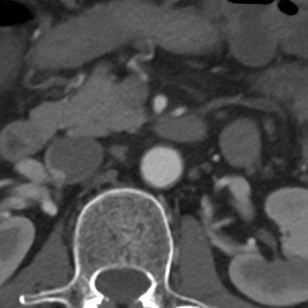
Axial CT angiography image of the abdomen.
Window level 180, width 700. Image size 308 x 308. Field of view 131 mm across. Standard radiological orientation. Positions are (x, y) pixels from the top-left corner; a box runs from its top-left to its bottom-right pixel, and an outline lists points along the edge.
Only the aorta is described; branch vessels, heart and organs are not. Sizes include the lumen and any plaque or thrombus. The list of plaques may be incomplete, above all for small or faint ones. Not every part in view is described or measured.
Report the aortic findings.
Abdominal aorta: (142, 148)-(181, 185)
- finding: no aneurysm, dissection or stenosis
- size: measuring 17 by 16 mm
- lumen: near 290 HU